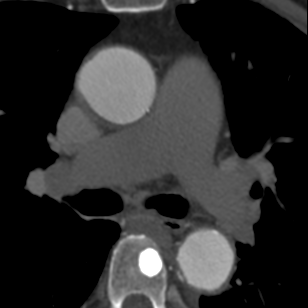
CT angiogram of the chest, axial slice.
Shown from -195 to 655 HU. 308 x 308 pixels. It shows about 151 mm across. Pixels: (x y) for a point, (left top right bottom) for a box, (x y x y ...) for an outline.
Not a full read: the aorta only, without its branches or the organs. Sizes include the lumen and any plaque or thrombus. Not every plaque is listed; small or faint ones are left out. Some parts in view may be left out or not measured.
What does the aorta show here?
Ascending aorta outline (109 47 120 47 134 52 147 64 153 78 153 93 149 109 129 121 115 121 99 114 80 86 87 60 95 52): borderline calibre; not dissected or narrowed, about 36 mm across.
Descending aorta outline (202 231 219 232 231 245 231 268 224 280 211 289 184 284 178 278 178 272 181 269 181 247 191 235): not aneurysmal, dissected or narrowed, about 28 mm across. Patent lumen: near 340 HU.